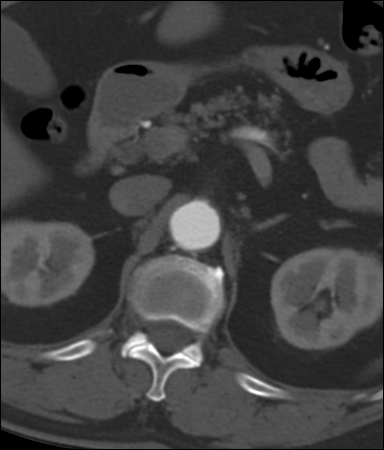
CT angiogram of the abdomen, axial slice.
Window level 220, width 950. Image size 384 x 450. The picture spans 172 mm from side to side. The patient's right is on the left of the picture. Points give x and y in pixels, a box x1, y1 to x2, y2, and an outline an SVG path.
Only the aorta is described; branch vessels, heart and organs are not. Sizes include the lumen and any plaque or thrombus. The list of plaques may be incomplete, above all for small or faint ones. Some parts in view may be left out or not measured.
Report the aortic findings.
[{"segment": "abdominal aorta", "location": "x1=171 y1=201 x2=219 y2=248", "finding": "no aneurysm, dissection or stenosis", "size": "about 22 mm across", "lumen": "about 440 HU"}]